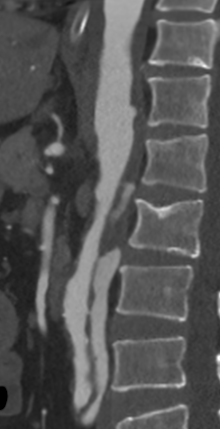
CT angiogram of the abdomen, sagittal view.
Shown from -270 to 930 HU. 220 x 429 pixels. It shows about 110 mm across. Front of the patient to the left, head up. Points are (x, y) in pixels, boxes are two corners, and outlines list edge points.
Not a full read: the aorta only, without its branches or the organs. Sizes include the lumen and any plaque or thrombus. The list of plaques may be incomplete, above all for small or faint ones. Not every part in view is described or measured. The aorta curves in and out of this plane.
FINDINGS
Aorta from the descending thoracic part to the abdominal part outline (97, 0) (151, 0) (139, 58) (141, 156) (119, 265) (107, 289) (107, 386) (74, 377) (74, 348) (58, 299) (97, 205) (101, 173) (88, 73): dissected, with a true and a false lumen, greatest width here about 28 mm. True lumen: outline (104, 0) (144, 1) (129, 49) (129, 102) (136, 110) (131, 152) (105, 219) (96, 261) (84, 279) (90, 285) (84, 337) (93, 342) (87, 346) (90, 372) (84, 381) (75, 378) (74, 348) (62, 303) (97, 205) (94, 190) (101, 173) (94, 107), about 470 HU. False lumen: (96, 32); (113, 236).
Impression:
Dissection of the descending aorta and abdominal aorta.